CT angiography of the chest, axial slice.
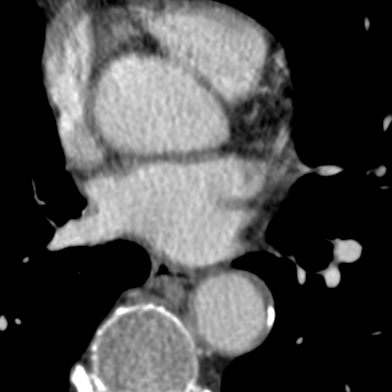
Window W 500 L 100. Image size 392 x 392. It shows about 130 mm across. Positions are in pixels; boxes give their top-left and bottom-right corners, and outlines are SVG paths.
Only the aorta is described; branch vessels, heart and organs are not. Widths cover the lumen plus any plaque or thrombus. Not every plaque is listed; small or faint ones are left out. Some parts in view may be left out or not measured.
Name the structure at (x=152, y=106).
Lumen of the proximal ascending aorta.
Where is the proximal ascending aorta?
x1=94 y1=55 x2=226 y2=151.
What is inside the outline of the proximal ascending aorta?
Lumen: near 230 HU.
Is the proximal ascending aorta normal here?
No dissection or stenosis seen; the true width is hard to judge on this cut.
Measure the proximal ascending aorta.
Short axis about 32 mm (oblique cut).
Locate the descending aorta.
x1=191 y1=265 x2=272 y2=350.
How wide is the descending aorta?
Diameter about 28 mm.
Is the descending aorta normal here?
No aneurysm, dissection or stenosis.
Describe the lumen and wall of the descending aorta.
Lumen: outline M221 275L246 279L262 303L265 322L240 350L219 348L199 332L195 310L197 291L209 279Z. Non-calcified wall material: outline M219 265L228 266L225 274L198 283L209 269Z, on the right anterior side; outline M240 267L250 269L264 283L271 298L267 305L253 285L239 275Z, on the left anterior side. Wall calcification: (x=271, y=313), on the left side.